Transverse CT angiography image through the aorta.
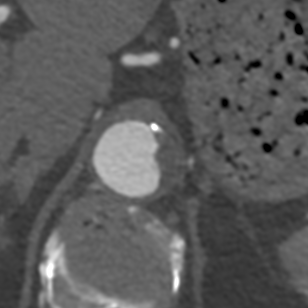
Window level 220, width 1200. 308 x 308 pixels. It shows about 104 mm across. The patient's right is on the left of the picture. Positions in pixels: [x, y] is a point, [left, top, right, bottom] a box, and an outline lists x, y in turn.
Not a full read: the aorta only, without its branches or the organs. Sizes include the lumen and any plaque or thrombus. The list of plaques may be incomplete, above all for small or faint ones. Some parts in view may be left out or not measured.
Aorta:
Aorta [93, 121, 183, 201]: mild dilatation, about 29 mm across. Lumen: [125, 158], on the right side. Non-calcified wall material: [170, 158], along the left wall. Wall calcification: [154, 127], on the left anterior side.
Impression:
Mild dilatation of the aorta. Atherosclerosis, with calcified and non-calcified wall material.